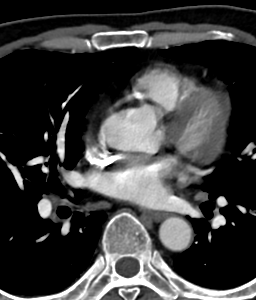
Transverse CT angiography image through the chest.
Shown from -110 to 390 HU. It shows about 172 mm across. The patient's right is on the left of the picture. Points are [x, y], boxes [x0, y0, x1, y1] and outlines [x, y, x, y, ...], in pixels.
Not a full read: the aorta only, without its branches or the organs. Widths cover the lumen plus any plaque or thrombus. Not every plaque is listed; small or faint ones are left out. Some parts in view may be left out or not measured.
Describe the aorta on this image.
Descending thoracic aorta: outline [170, 218, 182, 220, 189, 229, 188, 241, 180, 249, 169, 247, 161, 238, 161, 227]
- finding: no aneurysm, dissection or stenosis
- size: 22 x 19 mm